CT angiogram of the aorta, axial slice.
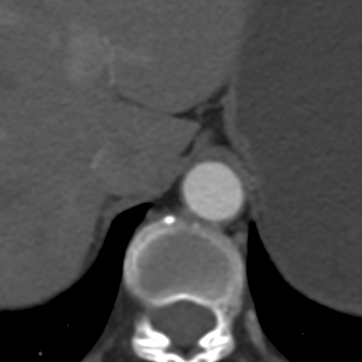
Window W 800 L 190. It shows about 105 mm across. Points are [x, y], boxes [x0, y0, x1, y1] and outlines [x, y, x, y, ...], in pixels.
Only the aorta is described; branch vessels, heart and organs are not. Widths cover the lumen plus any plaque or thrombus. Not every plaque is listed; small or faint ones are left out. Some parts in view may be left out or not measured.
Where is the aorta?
[184, 162, 242, 221].
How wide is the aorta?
19 x 17 mm.
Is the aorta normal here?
Not aneurysmal, dissected or narrowed.
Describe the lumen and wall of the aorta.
Contrast-filled lumen: near 310 HU.